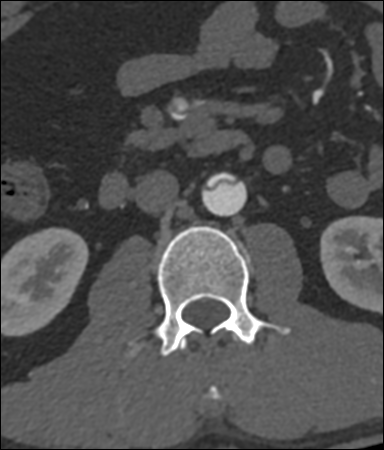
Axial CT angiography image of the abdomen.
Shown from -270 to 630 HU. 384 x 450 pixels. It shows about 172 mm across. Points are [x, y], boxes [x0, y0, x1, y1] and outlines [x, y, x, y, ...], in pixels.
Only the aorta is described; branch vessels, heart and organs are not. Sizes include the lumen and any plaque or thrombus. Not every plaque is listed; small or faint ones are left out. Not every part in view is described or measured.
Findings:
Abdominal aorta [203, 174, 245, 215]: dissected, with a true and a false lumen, 19 x 18 mm. True lumen: [213, 180], on the right anterior side. False lumen: [226, 200], about 360 HU.
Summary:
Dissection of the abdominal aorta.